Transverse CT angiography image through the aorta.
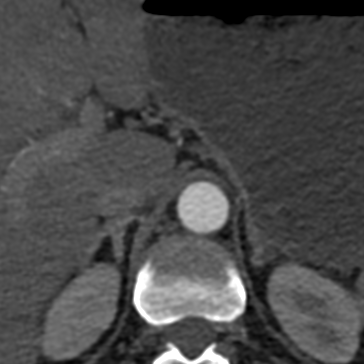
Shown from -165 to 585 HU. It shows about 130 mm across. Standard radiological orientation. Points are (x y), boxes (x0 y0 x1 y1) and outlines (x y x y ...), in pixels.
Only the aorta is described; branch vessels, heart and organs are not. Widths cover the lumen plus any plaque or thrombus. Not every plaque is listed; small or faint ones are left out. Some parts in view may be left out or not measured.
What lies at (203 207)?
Lumen of the aorta.
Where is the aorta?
(178 182 227 232).
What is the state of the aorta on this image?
Unremarkable.
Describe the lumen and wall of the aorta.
Lumen: near 360 HU.
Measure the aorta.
Measuring 19 by 18 mm.